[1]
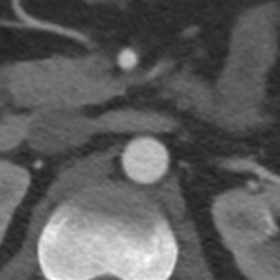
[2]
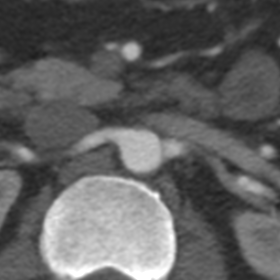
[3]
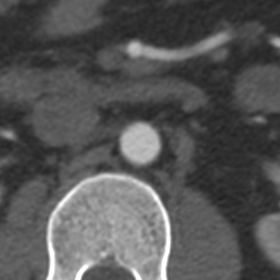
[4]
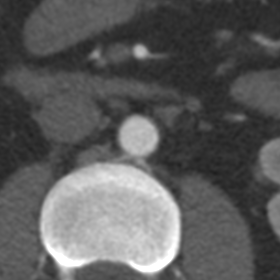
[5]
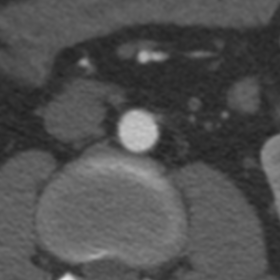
Consecutive axial CT angiogram images running from head to feet.
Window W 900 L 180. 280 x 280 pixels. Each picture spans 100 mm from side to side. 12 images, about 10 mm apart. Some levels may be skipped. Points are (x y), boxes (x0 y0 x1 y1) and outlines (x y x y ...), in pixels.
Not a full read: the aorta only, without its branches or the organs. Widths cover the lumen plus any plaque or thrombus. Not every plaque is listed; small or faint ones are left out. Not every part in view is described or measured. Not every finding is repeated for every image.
Image 2. Abdominal aorta (116 127 171 175): not aneurysmal, dissected or narrowed, measuring 20 by 17 mm.
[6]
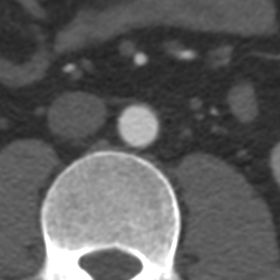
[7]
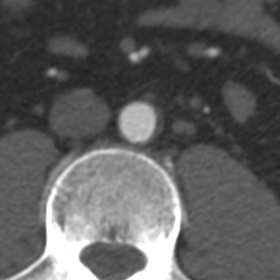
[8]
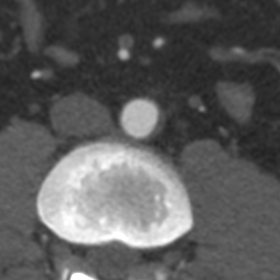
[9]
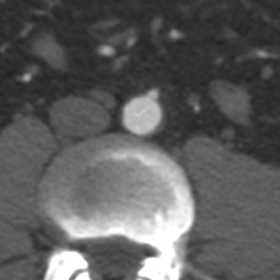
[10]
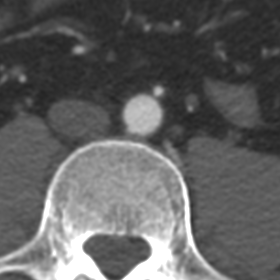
Image 7. Abdominal aorta (121 104 163 145): no aneurysm, dissection or stenosis, 16 x 15 mm. Contrast-filled lumen: (137 122). Non-calcified wall material: (159 122), on the left side.
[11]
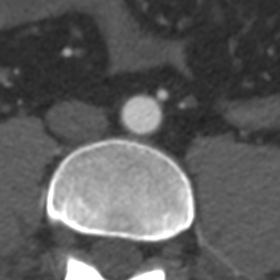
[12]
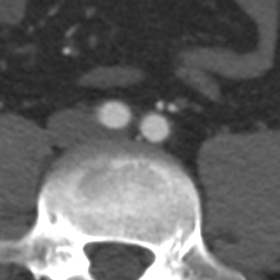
Image 11. Abdominal aorta (123 97 163 135): single lumen, without aneurysm or stenosis, measuring 15 by 14 mm.
Impression:
No aneurysm, dissection or stenosis on these images. Atherosclerosis, with non-calcified plaque or thrombus.